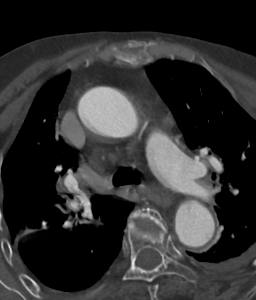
CT angiogram of the chest, axial slice.
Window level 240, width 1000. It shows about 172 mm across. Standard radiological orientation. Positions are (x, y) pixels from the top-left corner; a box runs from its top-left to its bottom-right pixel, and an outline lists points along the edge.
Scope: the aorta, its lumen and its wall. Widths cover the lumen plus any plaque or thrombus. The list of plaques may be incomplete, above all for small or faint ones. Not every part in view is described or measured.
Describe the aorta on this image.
[{"segment": "ascending aorta", "location": "(78, 87)-(137, 136)", "finding": "not aneurysmal, dissected or narrowed", "size": "about 31 mm wide, cut at a slant"},
{"segment": "descending aorta", "location": "(176, 201)-(213, 246)", "finding": "single lumen, without aneurysm or stenosis", "size": "about 26 mm wide, cut at a slant", "contrast-filled lumen": "near 410 HU"}]